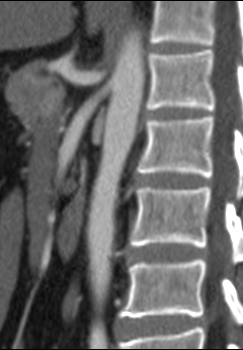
CT angiography of the abdomen, sagittal view.
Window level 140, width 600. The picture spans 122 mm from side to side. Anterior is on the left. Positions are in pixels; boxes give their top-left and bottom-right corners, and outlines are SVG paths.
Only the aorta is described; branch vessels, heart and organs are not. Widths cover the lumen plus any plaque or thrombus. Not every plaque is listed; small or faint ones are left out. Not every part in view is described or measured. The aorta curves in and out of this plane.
Aorta:
Aorta from the diaphragm to the abdominal part outline M131 33H138L141 43V98L132 141L116 183L118 204L112 210L116 216L112 217L115 243L107 257V281L104 290H98L92 269L89 228L102 165L106 118L113 96L104 88L115 72L125 38Z: single lumen, without aneurysm or stenosis, greatest width here about 16 mm.
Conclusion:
No aneurysm, dissection or stenosis here.